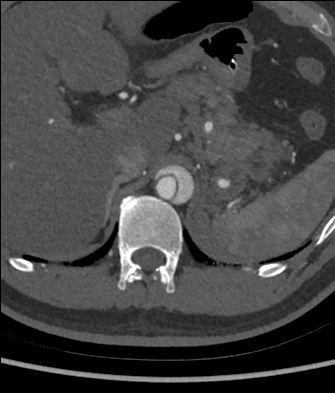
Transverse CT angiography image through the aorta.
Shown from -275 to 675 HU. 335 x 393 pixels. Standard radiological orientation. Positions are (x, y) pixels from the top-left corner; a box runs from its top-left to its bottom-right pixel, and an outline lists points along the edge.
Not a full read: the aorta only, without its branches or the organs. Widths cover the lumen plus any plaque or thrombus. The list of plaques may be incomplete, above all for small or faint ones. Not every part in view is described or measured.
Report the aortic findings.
Aorta: (156, 166)-(193, 202)
- finding: dissected, with a true and a false lumen
- true lumen: outline (164, 177) (173, 177) (175, 179) (175, 191) (171, 198) (161, 197) (156, 189) (160, 179), along the right wall
- false lumen: outline (168, 166) (184, 168) (184, 171) (189, 173) (192, 177) (193, 189) (190, 196) (184, 202) (176, 202) (174, 200) (177, 197) (179, 188) (177, 177) (172, 172) (163, 173) (161, 175) (157, 173), on the left side, about 310 HU